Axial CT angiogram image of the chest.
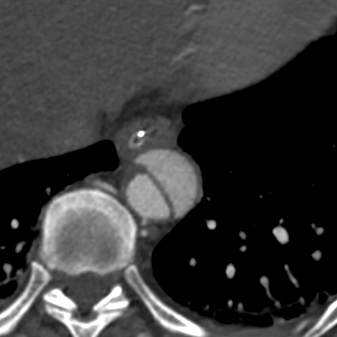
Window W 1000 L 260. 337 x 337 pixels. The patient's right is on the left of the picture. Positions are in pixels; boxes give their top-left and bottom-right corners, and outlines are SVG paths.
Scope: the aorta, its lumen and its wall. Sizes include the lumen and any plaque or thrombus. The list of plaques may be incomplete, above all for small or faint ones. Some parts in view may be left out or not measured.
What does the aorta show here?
Descending aorta: x1=124 y1=150 x2=194 y2=218
- finding: dissection, with two lumens
- true lumen: outline M136 175H145L160 190L169 208L164 218H143L129 204L126 190Z, along the right posterior wall, near 400 HU
- false lumen: (x=173, y=174), on the left anterior side, about 350 HU
- non-calcified plaque or thrombus: (x=133, y=172), on the right side